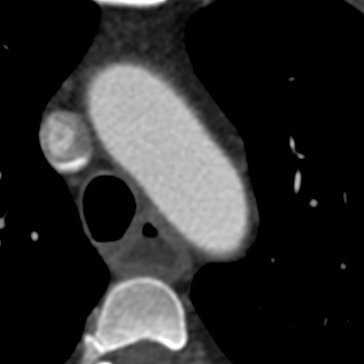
Axial CT angiography image of the upper chest.
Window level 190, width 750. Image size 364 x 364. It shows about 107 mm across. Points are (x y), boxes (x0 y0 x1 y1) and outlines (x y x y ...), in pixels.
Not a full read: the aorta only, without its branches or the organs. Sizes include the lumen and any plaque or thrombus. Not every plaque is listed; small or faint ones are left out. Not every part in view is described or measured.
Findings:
Aortic arch outline (117 64 139 66 165 82 236 172 245 201 245 225 232 250 213 253 188 239 98 136 89 113 89 92 93 81): unremarkable, seen along its length, about 25 mm in width.
Summary:
Normal aorta here.